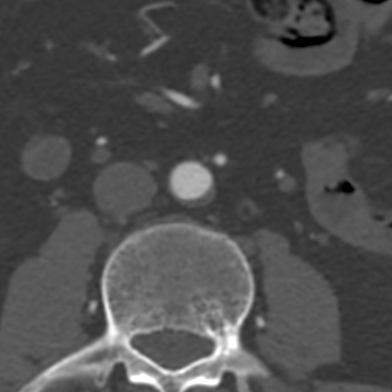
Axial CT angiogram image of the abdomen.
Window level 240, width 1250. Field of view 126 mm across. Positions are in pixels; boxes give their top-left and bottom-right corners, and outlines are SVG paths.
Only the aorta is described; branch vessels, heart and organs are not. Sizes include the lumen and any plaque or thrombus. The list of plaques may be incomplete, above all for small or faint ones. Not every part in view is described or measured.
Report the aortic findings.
Abdominal aorta outline M186 161L206 165L216 181L213 198L201 206L184 204L171 189L173 170Z: no aneurysm, dissection or stenosis, diameter about 15 mm. Lumen: (x=190, y=180), near 470 HU. Non-calcified plaque or thrombus: (x=205, y=199), along the left posterior wall, about 20 HU.